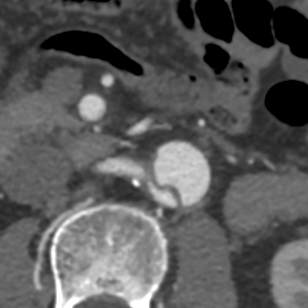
Axial CT angiogram image of the abdomen.
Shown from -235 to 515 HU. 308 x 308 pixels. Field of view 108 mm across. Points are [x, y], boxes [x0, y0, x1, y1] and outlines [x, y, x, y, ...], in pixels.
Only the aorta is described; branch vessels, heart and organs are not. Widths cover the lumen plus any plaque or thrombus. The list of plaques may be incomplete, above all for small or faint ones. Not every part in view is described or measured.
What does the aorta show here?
Abdominal aorta: [154, 142, 209, 204]
- finding: dissection
- size: measuring 23 by 20 mm
- true lumen: [161, 198], on the right posterior side
- false lumen: [188, 169], about 340 HU